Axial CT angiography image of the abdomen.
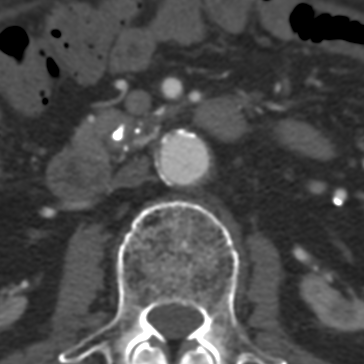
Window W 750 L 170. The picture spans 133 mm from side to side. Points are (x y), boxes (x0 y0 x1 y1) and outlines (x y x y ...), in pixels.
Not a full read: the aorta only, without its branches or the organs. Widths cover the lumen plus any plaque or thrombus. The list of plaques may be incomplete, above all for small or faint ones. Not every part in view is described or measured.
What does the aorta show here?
Abdominal aorta (156 131 208 185): no aneurysm, dissection or stenosis, diameter about 20 mm. Patent lumen: near 290 HU. Wall calcification: (191 135), along the anterior wall.